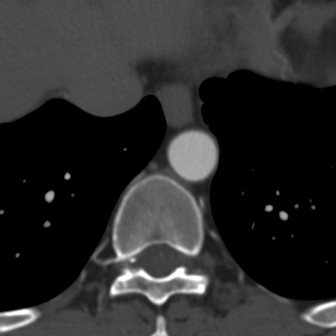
Transverse CT angiogram image through the aorta.
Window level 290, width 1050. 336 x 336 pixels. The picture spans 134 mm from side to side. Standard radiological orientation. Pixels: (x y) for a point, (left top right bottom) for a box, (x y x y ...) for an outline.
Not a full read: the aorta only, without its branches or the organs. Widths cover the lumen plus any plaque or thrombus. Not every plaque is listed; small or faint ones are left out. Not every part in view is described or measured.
Findings:
Aorta outline (185 131 205 133 217 149 213 169 198 181 184 179 169 162 169 144): single lumen, without aneurysm or stenosis, 20 x 20 mm. Contrast-filled lumen: near 440 HU.
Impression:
No aneurysm, dissection or stenosis here.